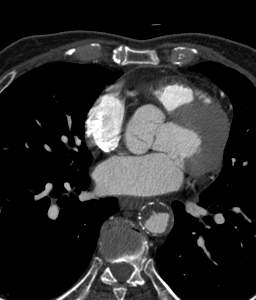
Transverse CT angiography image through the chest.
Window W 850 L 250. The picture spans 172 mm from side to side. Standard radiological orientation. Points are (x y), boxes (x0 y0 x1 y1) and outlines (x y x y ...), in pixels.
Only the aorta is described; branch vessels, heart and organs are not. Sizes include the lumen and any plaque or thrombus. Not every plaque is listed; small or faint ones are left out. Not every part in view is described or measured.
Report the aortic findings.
Descending aorta (139 202 173 234): non-enhancing thickening of the wall that narrows the lumen, measuring 23 by 21 mm. Patent lumen: (157 223), along the posterior wall, 40% of the cross-section. Wall thickening: outline (155 202 158 202 166 208 169 207 173 212 172 218 168 220 169 215 166 212 159 212 157 214 154 212 143 224 141 221 143 218 141 210 144 209 146 205 152 205), on the anterior side, about 0 HU. Wall calcification: (139 217), along the right wall; (151 203), on the anterior side.